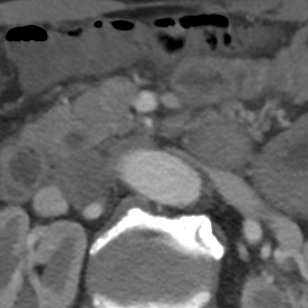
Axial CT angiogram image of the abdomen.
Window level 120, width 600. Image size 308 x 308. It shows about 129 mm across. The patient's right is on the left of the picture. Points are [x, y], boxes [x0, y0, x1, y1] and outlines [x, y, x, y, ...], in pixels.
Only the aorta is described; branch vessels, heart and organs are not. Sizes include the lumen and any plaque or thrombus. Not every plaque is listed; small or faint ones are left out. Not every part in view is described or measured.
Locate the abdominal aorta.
[120, 149, 200, 204].
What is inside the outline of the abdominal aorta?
Patent lumen: about 210 HU.
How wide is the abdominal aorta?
Seen along its length, about 20 mm in width.
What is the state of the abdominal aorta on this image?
Not aneurysmal, dissected or narrowed.